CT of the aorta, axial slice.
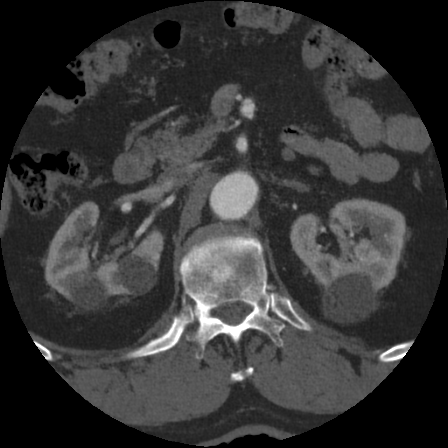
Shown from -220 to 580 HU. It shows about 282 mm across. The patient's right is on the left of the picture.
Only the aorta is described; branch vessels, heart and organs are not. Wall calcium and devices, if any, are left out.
Impression:
Contrast-enhanced, arterial phase. Attenuation in the aorta is near 320 HU. No aneurysm or dissection.